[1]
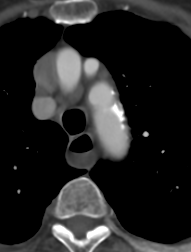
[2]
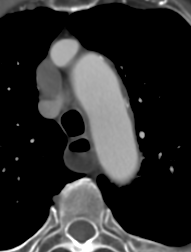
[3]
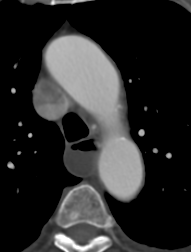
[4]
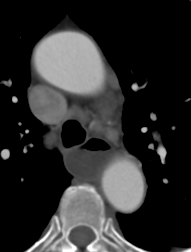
Axial CT angiogram series of the aorta from top to bottom.
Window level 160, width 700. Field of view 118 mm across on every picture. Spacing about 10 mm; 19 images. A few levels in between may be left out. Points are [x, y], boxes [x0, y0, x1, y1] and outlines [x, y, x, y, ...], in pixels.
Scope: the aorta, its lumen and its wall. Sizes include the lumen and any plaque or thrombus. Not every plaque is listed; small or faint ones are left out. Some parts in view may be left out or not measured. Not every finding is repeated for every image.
Image 3. Aortic arch outline [66, 36, 84, 38, 93, 43, 115, 71, 116, 100, 120, 104, 117, 110, 118, 132, 136, 148, 141, 167, 140, 183, 128, 197, 113, 193, 100, 176, 100, 156, 110, 129, 95, 113, 80, 104, 49, 70, 47, 50, 55, 40]: single lumen, without aneurysm or stenosis, seen along its length, about 32 mm in width.
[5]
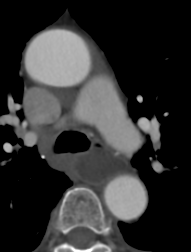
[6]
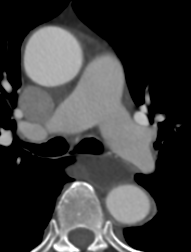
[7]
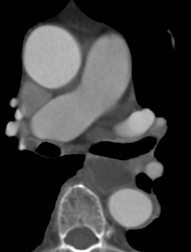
Image 5. Ascending aorta [26, 30, 89, 85]: borderline calibre; not dissected or narrowed, about 37 mm across. Descending thoracic aorta [105, 177, 145, 221]: no aneurysm, dissection or stenosis, 28 x 24 mm.
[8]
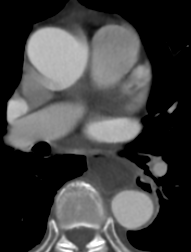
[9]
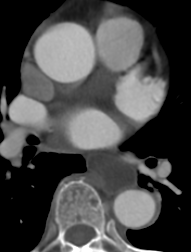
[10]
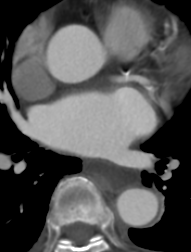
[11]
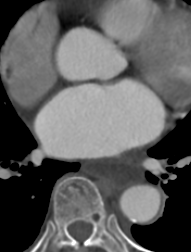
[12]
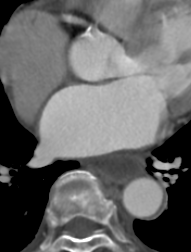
Image 9. Proximal ascending aorta [35, 24, 94, 82]: borderline in width, below aneurysm size; no dissection or stenosis, 37 x 36 mm. Descending thoracic aorta [114, 191, 158, 226]: no aneurysm, dissection or stenosis, about 22 mm wide, cut at a slant. Non-calcified wall material: [156, 210], along the left wall.
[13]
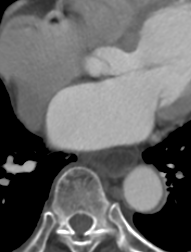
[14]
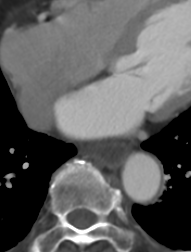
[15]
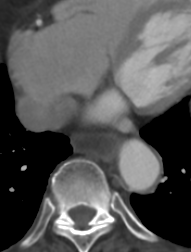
Image 14. Descending thoracic aorta [124, 154, 162, 202]: not aneurysmal, dissected or narrowed, short axis about 24 mm (oblique cut). Non-calcified wall material: [157, 194], along the left posterior wall.
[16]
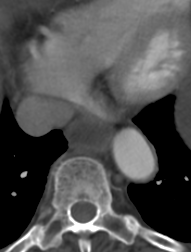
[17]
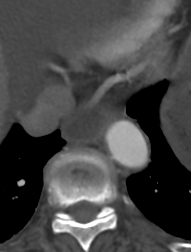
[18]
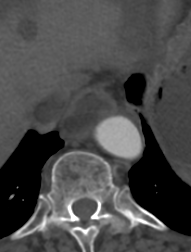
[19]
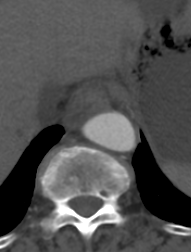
Image 16. Descending thoracic aorta [114, 130, 155, 181]: no aneurysm, dissection or stenosis, short axis about 23 mm (oblique cut).
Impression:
Borderline calibre of the ascending aorta, seen from images 4 to 9. In the parts described, no dissection or stenosis on these images. Atherosclerosis, with calcified and non-calcified wall material.